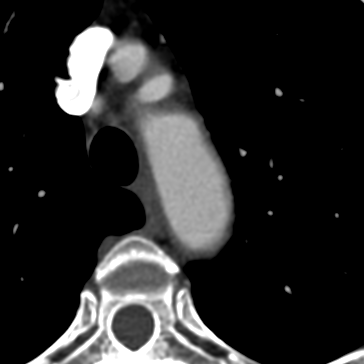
Transverse CT angiography image through the upper chest.
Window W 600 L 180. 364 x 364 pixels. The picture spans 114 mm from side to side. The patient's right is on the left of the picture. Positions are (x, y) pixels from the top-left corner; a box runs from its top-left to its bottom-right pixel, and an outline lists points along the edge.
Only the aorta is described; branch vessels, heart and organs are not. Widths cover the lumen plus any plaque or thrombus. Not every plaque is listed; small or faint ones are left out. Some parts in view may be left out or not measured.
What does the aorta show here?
Aortic arch (147, 116)-(223, 244): no aneurysm, dissection or stenosis, cut lengthwise, about 18 mm wide.